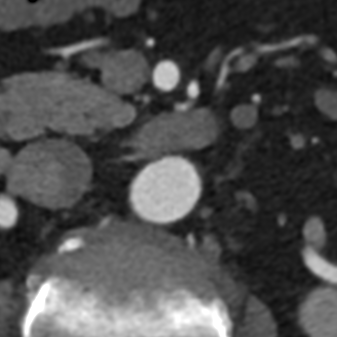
Axial CT angiography image of the abdomen.
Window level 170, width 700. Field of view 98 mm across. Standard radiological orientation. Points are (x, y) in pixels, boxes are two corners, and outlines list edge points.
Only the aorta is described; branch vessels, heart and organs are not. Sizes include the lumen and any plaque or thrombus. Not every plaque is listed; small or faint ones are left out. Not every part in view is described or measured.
FINDINGS
Abdominal aorta (132, 158)-(198, 219): not aneurysmal, dissected or narrowed, measuring 20 by 17 mm. Contrast-filled lumen: near 330 HU.
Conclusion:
No aneurysm, dissection or stenosis here.